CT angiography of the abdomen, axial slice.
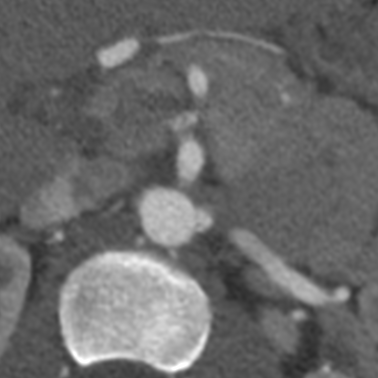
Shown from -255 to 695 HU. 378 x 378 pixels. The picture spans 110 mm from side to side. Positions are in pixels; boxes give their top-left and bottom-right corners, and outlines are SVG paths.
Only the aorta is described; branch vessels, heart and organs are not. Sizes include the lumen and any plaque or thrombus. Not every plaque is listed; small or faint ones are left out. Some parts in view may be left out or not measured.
Findings:
Abdominal aorta outline M152 188L182 192L197 209L209 214V225L181 244L155 242L141 224V199Z: unremarkable, short axis about 16 mm (oblique cut).
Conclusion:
Normal aorta here.